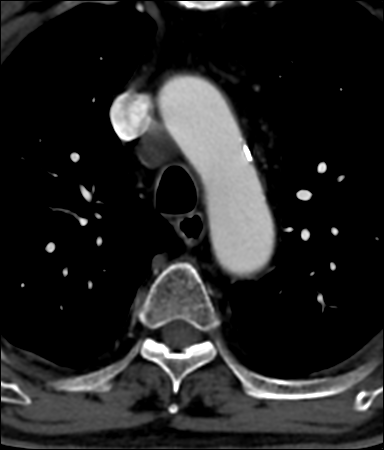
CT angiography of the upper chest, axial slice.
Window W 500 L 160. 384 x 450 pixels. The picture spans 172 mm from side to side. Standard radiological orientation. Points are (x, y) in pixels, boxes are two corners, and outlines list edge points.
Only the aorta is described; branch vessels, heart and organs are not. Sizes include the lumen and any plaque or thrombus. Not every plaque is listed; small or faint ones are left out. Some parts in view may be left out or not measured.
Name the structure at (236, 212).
Patent lumen of the aortic arch.
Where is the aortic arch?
Outline (175, 77) (201, 78) (214, 86) (227, 104) (240, 135) (252, 148) (251, 162) (261, 192) (267, 201) (267, 210) (272, 221) (273, 242) (267, 260) (251, 272) (233, 272) (219, 261) (210, 233) (204, 183) (198, 171) (165, 128) (159, 108) (159, 92).
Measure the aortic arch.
Seen along its length, about 28 mm in width.
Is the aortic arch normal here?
No aneurysm, dissection or stenosis.
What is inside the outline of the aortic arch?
Patent lumen: about 260 HU. Calcified plaque: (247, 152).